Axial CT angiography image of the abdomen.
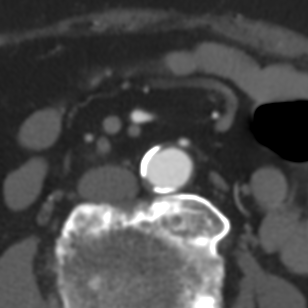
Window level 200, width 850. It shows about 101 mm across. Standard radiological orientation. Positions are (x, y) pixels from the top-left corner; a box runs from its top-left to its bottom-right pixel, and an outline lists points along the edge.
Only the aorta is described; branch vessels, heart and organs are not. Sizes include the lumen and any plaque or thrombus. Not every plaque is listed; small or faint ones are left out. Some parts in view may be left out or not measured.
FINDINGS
Abdominal aorta outline (154, 142) (175, 142) (192, 161) (188, 181) (175, 192) (156, 194) (140, 178) (140, 157): not aneurysmal, dissected or narrowed, measuring 18 by 17 mm. Patent lumen: outline (169, 146) (183, 150) (190, 157) (190, 177) (183, 186) (151, 185) (147, 181) (148, 163) (161, 148). Calcified plaque: (147, 156), on the right side; (165, 190), along the posterior wall.
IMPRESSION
No aneurysm, dissection or stenosis here. Atherosclerosis, with calcified plaque.